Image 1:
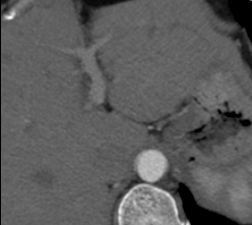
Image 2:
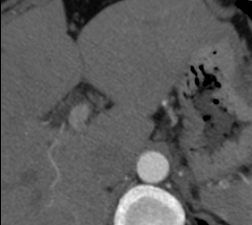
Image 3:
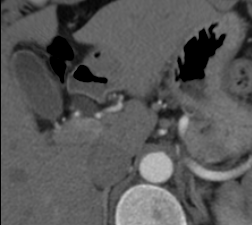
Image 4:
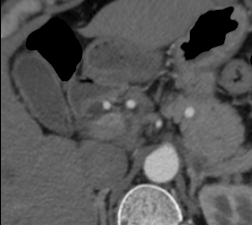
CT angiogram of the aorta, axial stack going downward.
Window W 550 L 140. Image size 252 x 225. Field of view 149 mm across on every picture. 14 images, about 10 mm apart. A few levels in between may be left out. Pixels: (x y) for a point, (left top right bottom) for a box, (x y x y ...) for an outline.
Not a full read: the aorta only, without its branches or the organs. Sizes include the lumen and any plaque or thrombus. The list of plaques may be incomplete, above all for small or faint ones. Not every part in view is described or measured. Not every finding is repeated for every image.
Image 4. Aorta outline (162 145 174 147 178 157 178 168 176 173 167 181 152 181 145 173 144 161 153 150): not aneurysmal, dissected or narrowed, measuring 24 by 20 mm.
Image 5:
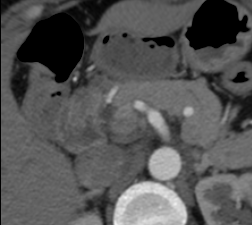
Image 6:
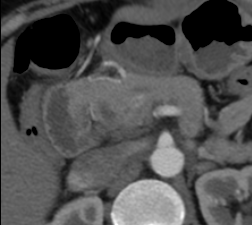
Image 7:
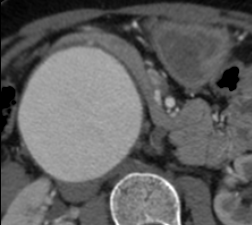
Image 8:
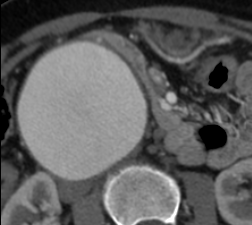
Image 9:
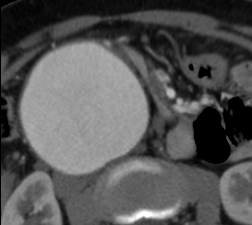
Image 9. Abdominal aorta outline (81 40 109 48 132 71 148 103 149 115 148 123 141 139 128 152 110 158 99 168 90 172 72 174 52 168 35 153 26 138 20 118 20 101 25 79 34 64 57 48): aneurysmal dilatation, about 76 mm across.
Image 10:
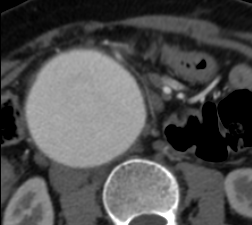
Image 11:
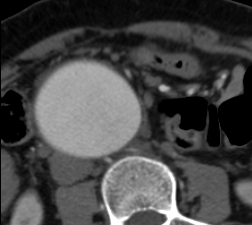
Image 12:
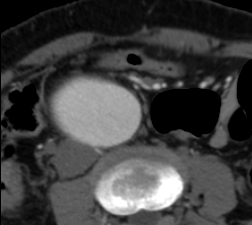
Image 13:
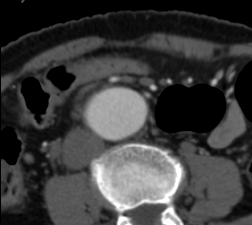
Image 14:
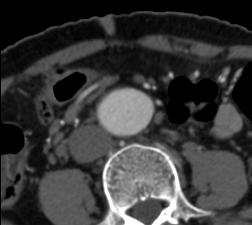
Image 11. Abdominal aorta outline (77 60 104 63 120 70 133 83 140 99 141 119 133 137 121 149 105 156 83 157 61 151 45 139 37 124 35 102 43 80 58 66): aneurysm, 64 x 58 mm.
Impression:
Aneurysm of the abdominal aorta, seen from images 7 to 14, widest on image 8 (short axis about 76 mm).